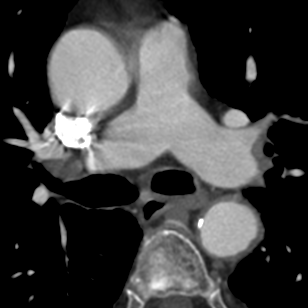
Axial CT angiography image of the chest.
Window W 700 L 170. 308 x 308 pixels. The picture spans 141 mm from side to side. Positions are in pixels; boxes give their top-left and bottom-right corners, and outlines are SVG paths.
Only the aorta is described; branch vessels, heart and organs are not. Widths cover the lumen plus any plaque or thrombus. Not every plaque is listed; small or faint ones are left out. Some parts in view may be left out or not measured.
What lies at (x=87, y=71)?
Lumen of the ascending aorta.
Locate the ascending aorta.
x1=43 y1=25 x2=133 y2=115.
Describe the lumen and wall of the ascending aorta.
Lumen: near 310 HU. Non-calcified plaque or thrombus: outline M90 25L110 29L118 35L129 48L130 59H125L106 35L92 30Z, along the left anterior wall.
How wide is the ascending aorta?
Diameter about 41 mm.
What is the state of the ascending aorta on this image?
Mildly dilated; no dissection or stenosis.
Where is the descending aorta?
x1=194 y1=196 x2=260 y2=262.
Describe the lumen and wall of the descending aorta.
Lumen: outline M228 201L244 205L254 216L257 230L255 237L243 250L227 256H217L203 246L200 229L209 208L218 202Z, about 310 HU. Non-calcified plaque or thrombus: outline M220 196H234L241 199L242 203L235 200L218 201L212 204L204 215H199V211L209 201Z, on the anterior side; outline M257 231H260L258 241L245 257L234 262L218 260V257H227L243 251L256 237Z, on the left posterior side. Calcified plaque: (x=200, y=222), on the right side.
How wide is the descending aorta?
Diameter about 30 mm.
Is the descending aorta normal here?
Not aneurysmal, dissected or narrowed.